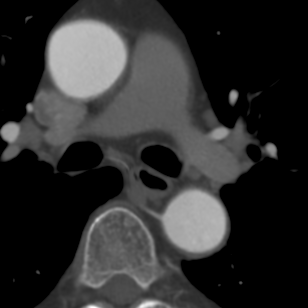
Axial CT angiogram image of the chest.
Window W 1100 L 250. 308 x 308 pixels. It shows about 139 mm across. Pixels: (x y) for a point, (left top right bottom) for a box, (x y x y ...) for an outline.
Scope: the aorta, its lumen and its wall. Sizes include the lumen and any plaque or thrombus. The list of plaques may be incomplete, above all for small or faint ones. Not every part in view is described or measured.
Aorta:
Ascending aorta outline (80 20 98 21 108 25 125 46 125 65 118 78 106 90 85 99 67 96 53 81 47 63 47 51 52 34 59 27): slightly wide (borderline), with no dissection or stenosis, 36 x 35 mm. Contrast-filled lumen: near 490 HU.
Descending thoracic aorta outline (191 186 212 191 221 200 227 215 227 235 224 241 208 254 193 255 178 249 169 240 162 222 162 215 169 200 178 191): no aneurysm, dissection or stenosis, about 30 mm across. Contrast-filled lumen: near 440 HU.
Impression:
Borderline calibre of the ascending aorta.